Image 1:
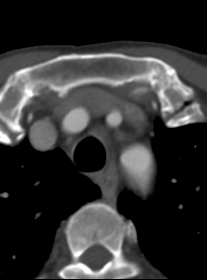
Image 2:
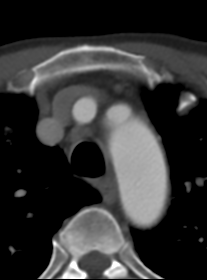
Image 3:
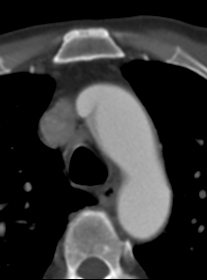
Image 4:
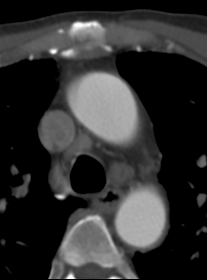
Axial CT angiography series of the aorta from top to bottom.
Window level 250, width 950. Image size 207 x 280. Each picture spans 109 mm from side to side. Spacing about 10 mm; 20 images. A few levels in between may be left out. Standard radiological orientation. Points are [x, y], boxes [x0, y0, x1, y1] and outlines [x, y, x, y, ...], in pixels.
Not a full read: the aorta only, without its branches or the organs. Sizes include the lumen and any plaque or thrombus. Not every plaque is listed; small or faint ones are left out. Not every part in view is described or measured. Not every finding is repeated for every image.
Image 1. Aortic arch [122, 150, 150, 182]: single lumen, without aneurysm or stenosis, only partly in this plane.
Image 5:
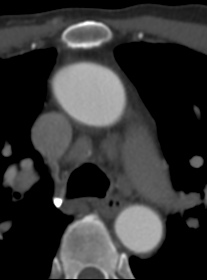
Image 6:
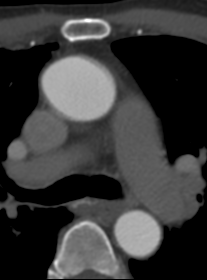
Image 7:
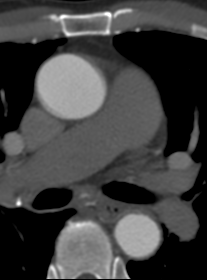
Image 6. Ascending aorta [41, 56, 114, 120]: borderline in width, below aneurysm size; no dissection or stenosis, 39 x 33 mm. Descending thoracic aorta [114, 210, 160, 256]: not aneurysmal, dissected or narrowed, 25 x 23 mm.
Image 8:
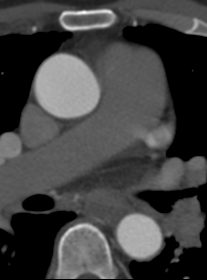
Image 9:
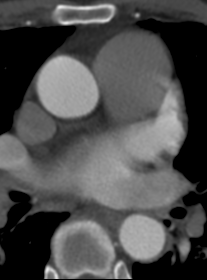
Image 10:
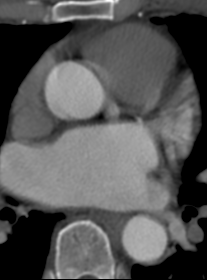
Image 8. Ascending aorta [35, 53, 99, 117]: not aneurysmal, dissected or narrowed, about 34 mm across. Descending thoracic aorta [116, 214, 161, 257]: single lumen, without aneurysm or stenosis, measuring 25 by 22 mm.
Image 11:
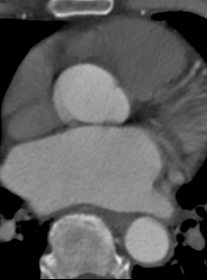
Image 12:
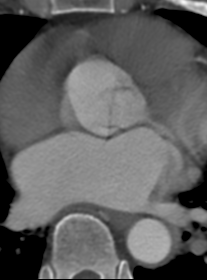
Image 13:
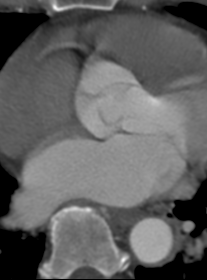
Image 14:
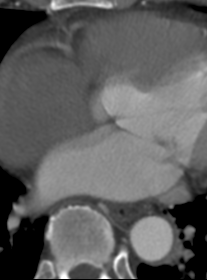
Image 12. Descending thoracic aorta [128, 219, 170, 262]: single lumen, without aneurysm or stenosis, 24 x 23 mm.
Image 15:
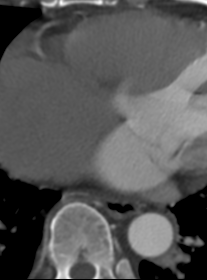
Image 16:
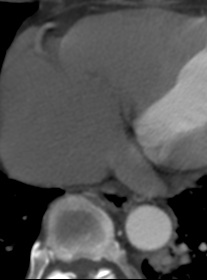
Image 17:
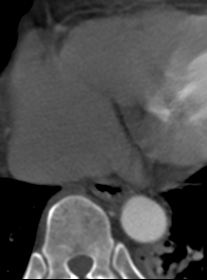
Image 15. Descending thoracic aorta [128, 214, 171, 256]: single lumen, without aneurysm or stenosis, about 23 mm across.
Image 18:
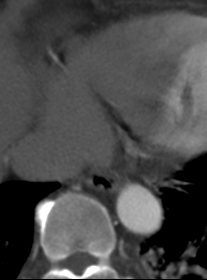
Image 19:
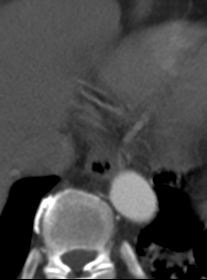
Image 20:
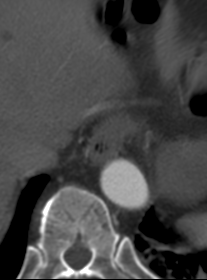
Image 18. Aorta [116, 184, 160, 233]: no aneurysm, dissection or stenosis, short axis about 22 mm (oblique cut).
Impression:
Borderline calibre of the ascending aorta, seen from images 6 to 7. No dissection or stenosis on these images.